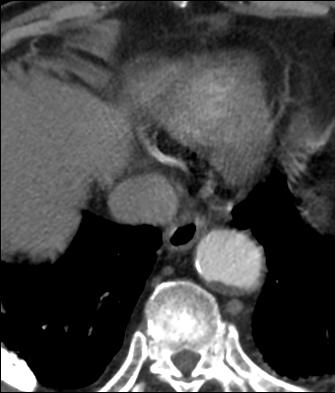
CT angiography of the chest, axial slice.
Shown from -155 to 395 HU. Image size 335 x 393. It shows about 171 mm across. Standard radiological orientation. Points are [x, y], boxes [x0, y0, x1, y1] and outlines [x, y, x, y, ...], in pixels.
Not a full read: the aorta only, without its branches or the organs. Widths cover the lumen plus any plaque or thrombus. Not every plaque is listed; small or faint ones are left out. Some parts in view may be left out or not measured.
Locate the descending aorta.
[199, 231, 265, 296].
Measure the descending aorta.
About 32 mm wide, cut at a slant.
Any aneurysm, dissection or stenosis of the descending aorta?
Mild dilatation; no dissection or stenosis.
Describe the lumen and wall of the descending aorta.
Patent lumen: about 240 HU. Non-calcified wall material: outline [211, 280, 240, 288, 244, 287, 248, 291, 241, 296, 224, 294, 214, 290, 208, 284], along the posterior wall; [262, 270], on the left side.